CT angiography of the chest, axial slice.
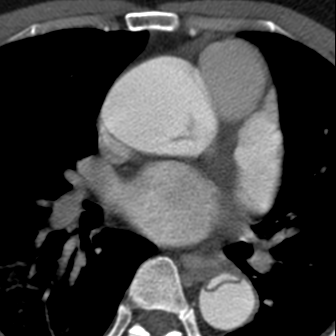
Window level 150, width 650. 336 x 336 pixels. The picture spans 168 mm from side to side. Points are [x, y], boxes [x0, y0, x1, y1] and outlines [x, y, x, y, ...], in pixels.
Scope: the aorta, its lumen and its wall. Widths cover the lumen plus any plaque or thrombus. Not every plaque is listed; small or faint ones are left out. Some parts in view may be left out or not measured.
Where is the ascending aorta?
Outline [160, 58, 183, 60, 197, 71, 204, 82, 213, 113, 214, 133, 212, 141, 197, 156, 146, 153, 130, 148, 118, 141, 112, 134, 102, 131, 100, 110, 111, 88, 134, 67, 140, 66, 147, 60].
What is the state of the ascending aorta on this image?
Aneurysm.
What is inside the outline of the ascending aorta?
Contrast-filled lumen: about 300 HU.
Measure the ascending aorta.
About 49 mm wide, cut at a slant.
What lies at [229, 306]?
False lumen of the descending aorta.
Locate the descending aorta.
Outline [221, 273, 230, 273, 245, 280, 251, 287, 255, 299, 249, 315, 238, 326, 230, 329, 221, 329, 209, 323, 203, 317, 199, 305, 201, 292, 213, 277].
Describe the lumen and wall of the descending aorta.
True lumen: outline [221, 273, 230, 273, 236, 279, 230, 283, 222, 284, 221, 282, 208, 288, 210, 280], on the anterior side. False lumen: [229, 306], about 300 HU.
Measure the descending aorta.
Diameter about 27 mm.
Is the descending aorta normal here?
Dissection.